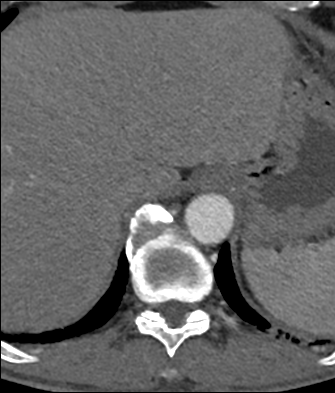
Transverse CT angiogram image through the aorta.
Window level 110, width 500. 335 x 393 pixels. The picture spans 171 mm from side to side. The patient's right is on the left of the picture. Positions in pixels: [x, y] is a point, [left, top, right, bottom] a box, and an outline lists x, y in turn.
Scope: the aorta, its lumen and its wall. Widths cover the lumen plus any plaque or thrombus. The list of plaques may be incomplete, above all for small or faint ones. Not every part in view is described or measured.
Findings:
Aorta [185, 195, 233, 243]: single lumen, without aneurysm or stenosis, 26 x 25 mm.
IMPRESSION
No aneurysm, dissection or stenosis here.